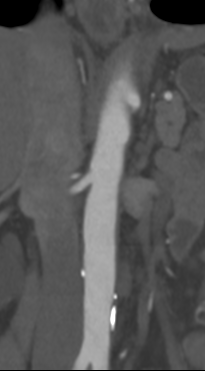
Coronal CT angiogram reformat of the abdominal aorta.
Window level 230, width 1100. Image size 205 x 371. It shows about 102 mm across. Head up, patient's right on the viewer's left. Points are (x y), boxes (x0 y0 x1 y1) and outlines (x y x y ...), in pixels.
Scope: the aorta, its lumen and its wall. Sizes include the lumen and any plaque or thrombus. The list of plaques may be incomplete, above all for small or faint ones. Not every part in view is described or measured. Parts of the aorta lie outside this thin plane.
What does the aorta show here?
Abdominal aorta outline (121 76 127 76 138 97 126 111 129 134 122 148 116 192 111 299 115 322 108 332 106 369 90 365 74 369 84 340 85 278 79 268 84 264 84 217 91 192 91 184 84 179 91 170 107 96): not aneurysmal, dissected or narrowed, only partly in this plane. Calcified plaque: (83 273); (112 318).